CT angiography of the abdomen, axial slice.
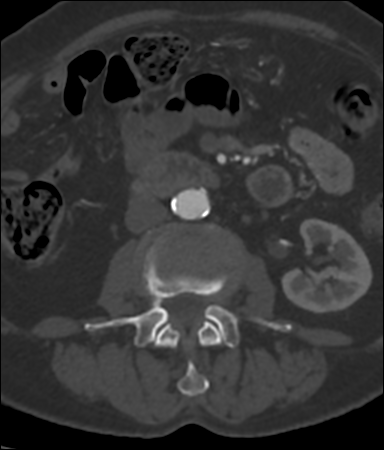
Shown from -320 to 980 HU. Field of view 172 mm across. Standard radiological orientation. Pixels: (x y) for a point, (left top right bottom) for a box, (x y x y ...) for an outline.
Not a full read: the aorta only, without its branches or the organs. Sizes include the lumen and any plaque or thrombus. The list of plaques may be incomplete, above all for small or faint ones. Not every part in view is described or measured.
Aorta:
Abdominal aorta (171 186 209 218): single lumen, without aneurysm or stenosis, 18 x 14 mm. Patent lumen: outline (186 189 206 192 209 204 195 214 196 218 182 218 178 214 177 198 179 193). Wall calcification: (173 203), on the right side; (205 213), along the left posterior wall.
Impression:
No aneurysm, dissection or stenosis here. Atherosclerosis, with calcified plaque.